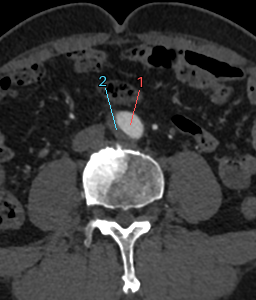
Axial CT angiogram image of the abdomen.
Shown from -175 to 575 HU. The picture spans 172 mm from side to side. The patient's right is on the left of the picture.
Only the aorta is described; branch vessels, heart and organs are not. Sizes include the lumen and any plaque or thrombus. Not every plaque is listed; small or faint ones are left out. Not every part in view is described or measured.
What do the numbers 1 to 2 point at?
1. Contrast-filled lumen of the abdominal aorta.
2. Non-calcified wall material in the abdominal aorta.
No aneurysm, dissection or stenosis here. Non-calcified plaque or thrombus.